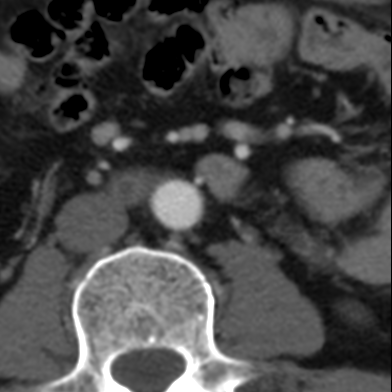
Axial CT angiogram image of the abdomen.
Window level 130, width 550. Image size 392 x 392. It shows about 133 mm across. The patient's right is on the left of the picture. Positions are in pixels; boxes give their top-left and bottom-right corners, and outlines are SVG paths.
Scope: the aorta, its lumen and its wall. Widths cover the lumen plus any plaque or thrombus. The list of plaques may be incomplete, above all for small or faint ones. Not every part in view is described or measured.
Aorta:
Abdominal aorta x1=154 y1=181 x2=199 y2=226: normal, about 16 mm across.
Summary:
Normal aorta here.